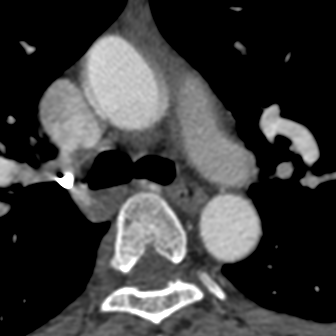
Transverse CT angiography image through the chest.
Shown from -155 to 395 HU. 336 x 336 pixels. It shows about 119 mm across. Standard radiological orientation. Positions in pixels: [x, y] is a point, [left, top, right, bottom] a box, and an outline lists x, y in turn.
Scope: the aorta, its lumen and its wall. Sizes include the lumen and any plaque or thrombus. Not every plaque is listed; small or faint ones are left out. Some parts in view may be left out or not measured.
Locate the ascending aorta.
[84, 36, 168, 130].
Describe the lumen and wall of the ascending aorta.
Contrast-filled lumen: near 260 HU.
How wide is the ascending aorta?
About 26 mm wide, cut at a slant.
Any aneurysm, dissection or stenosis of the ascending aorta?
Single lumen, without aneurysm or stenosis.
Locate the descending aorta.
[199, 194, 259, 261].
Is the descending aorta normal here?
Not aneurysmal, dissected or narrowed.
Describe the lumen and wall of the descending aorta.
Contrast-filled lumen: near 260 HU.
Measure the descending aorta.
24 x 21 mm.